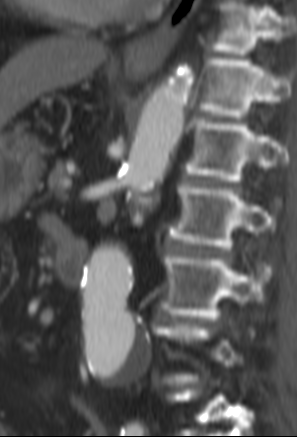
CT angiogram of the abdomen, sagittal view.
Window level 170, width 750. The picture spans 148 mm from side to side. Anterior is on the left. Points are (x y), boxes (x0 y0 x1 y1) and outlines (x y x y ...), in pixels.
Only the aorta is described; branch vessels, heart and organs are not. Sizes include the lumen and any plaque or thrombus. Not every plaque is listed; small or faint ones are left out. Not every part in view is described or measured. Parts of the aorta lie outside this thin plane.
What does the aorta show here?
Aorta from the diaphragm to the abdominal part: outline (180 64 193 67 193 86 188 92 187 112 181 122 184 130 174 163 158 185 159 196 128 196 123 193 124 187 115 183 118 172 129 160 133 134 141 122 146 102 166 86 173 70 170 67)
- finding: no aneurysm, dissection or stenosis
- size: up to about 22 mm wide on this picture
- lumen: outline (171 75 180 86 184 85 186 91 181 107 181 128 161 175 151 179 144 190 134 188 123 180 131 171 130 152 142 114 161 87 171 86)
- non-calcified wall material: outline (162 176 164 178 157 188 160 195 155 196 156 189 153 182 157 177); outline (176 141 179 142 179 146 176 149 174 163 169 171 164 172 169 152); (184 111)
- wall calcification: (124 169); (180 71); (184 98)
Abdominal aorta: (90 249 130 268)
- finding: no aneurysm, dissection or stenosis
- size: only partly in this plane
Abdominal aorta: (80 266 150 386)
- finding: aneurysmal
- size: greatest width here about 32 mm
- lumen: (109 333), about 300 HU
- non-calcified wall material: (134 315); (134 362)
- wall calcification: (84 280); (91 368); (130 270)